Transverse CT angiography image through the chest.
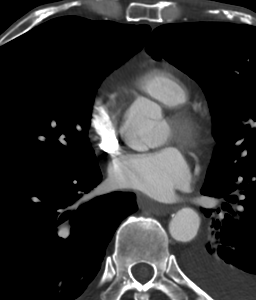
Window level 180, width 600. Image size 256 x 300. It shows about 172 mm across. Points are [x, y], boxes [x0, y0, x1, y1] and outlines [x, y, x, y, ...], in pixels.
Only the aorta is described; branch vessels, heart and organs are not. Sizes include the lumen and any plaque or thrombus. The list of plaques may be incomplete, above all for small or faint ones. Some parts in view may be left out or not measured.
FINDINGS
Descending aorta [167, 206, 201, 241]: not aneurysmal, dissected or narrowed, 24 x 23 mm. Lumen: about 290 HU.
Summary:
No aneurysm, dissection or stenosis here.